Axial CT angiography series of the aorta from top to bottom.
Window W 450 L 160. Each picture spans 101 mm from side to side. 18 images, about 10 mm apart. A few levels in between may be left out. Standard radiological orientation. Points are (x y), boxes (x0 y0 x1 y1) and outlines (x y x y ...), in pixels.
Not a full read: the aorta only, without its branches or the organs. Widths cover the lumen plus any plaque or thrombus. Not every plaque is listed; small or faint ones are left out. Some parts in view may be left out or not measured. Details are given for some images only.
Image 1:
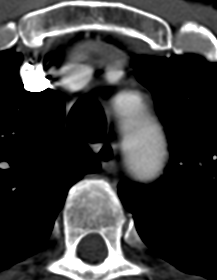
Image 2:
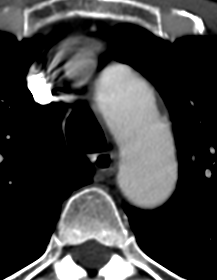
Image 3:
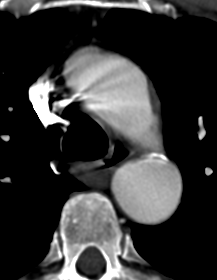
Image 3. Aortic arch outline (85 47 95 47 129 60 143 72 157 93 163 114 161 149 179 173 181 184 176 207 160 222 138 222 122 209 112 190 115 171 140 158 144 152 141 145 69 98 67 84): single lumen, without aneurysm or stenosis, seen along its length, about 29 mm in width. Non-calcified wall material: (156 106). Calcified plaque: (163 157).
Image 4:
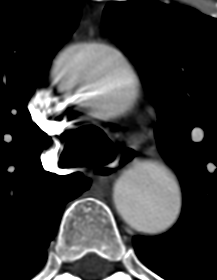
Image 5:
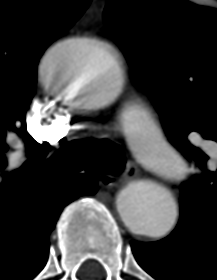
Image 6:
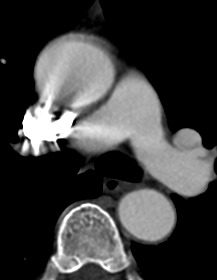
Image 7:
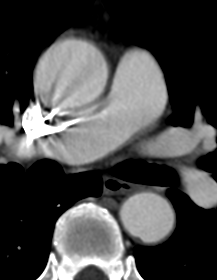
Image 6. Ascending aorta (34 34 114 111): slightly wide (borderline), with no dissection or stenosis, measuring 37 by 34 mm. Descending thoracic aorta (118 190 174 240): not aneurysmal, dissected or narrowed, measuring 27 by 23 mm.
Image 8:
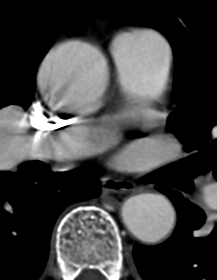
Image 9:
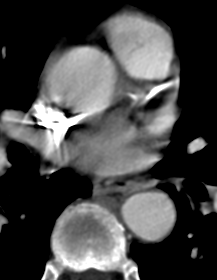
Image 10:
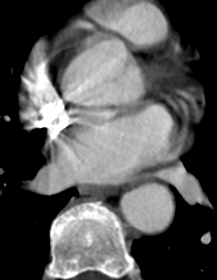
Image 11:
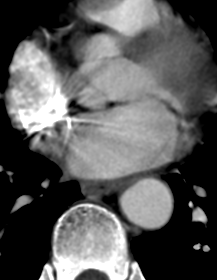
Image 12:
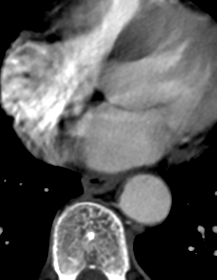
Image 11. Descending thoracic aorta (121 178 171 228): no aneurysm, dissection or stenosis, measuring 24 by 24 mm.
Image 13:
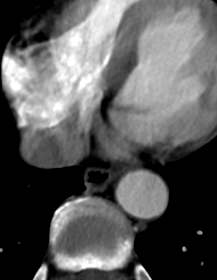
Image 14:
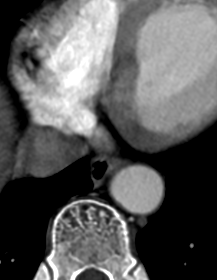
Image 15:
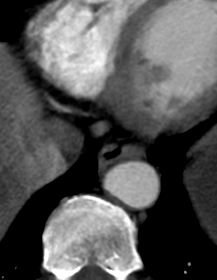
Image 13. Aorta (116 171 167 217): no aneurysm, dissection or stenosis, measuring 25 by 22 mm.
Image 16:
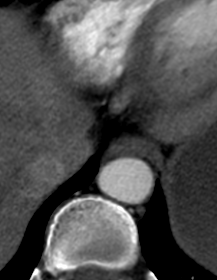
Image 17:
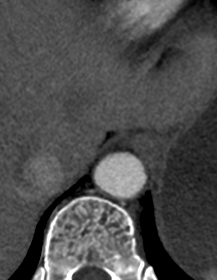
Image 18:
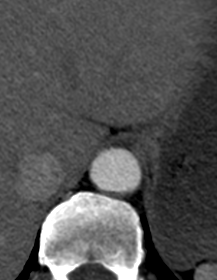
Image 18. Aorta (90 148 140 192): no aneurysm, dissection or stenosis, 24 x 21 mm.
Summary:
Mild dilatation of the descending thoracic aorta, seen on image 4. Borderline calibre of the ascending aorta, seen from images 5 to 6. No dissection or stenosis on these images. Atherosclerosis, with calcified and non-calcified wall material.